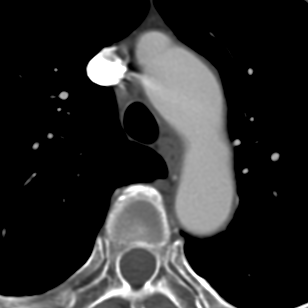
CT angiogram of the upper chest, axial slice.
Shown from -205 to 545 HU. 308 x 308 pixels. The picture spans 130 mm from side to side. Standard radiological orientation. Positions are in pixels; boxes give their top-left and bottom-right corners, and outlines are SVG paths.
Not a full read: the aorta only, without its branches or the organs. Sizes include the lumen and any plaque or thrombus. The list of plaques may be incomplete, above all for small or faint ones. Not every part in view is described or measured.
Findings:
Aortic arch outline M146 31H161L177 46L192 52L212 71L220 85L223 134L230 149L234 197L228 219L212 233L190 232L180 224L175 215L174 201L182 166L183 141L136 83V74L140 70L136 42Z: not aneurysmal, dissected or narrowed, cut lengthwise, about 28 mm wide. Patent lumen: near 290 HU.
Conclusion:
No aneurysm, dissection or stenosis here.